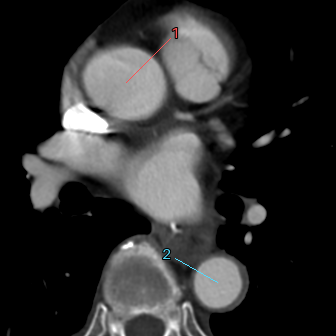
Transverse CT angiography image through the chest.
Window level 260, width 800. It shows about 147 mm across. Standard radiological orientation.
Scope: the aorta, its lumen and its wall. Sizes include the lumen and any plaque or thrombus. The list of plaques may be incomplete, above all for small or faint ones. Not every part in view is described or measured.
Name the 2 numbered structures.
1. Lumen of the proximal ascending aorta.
2. Lumen of the descending aorta.
No aneurysm, dissection or stenosis here.